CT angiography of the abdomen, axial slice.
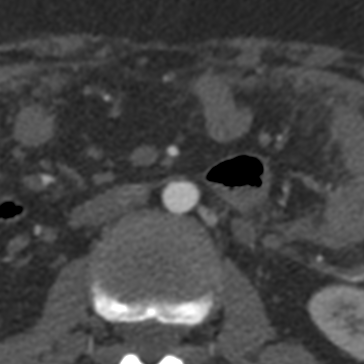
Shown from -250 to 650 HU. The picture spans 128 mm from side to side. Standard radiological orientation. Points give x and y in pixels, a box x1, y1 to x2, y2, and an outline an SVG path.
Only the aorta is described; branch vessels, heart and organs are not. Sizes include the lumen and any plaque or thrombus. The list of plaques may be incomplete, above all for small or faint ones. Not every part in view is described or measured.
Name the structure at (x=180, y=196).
Patent lumen of the abdominal aorta.
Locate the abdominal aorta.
x1=165 y1=184 x2=196 y2=209.
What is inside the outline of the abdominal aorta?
Patent lumen: about 360 HU.
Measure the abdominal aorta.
Short axis about 9 mm (oblique cut).
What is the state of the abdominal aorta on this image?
Normal.